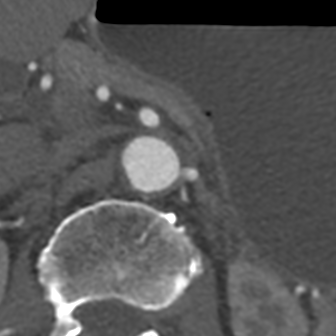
Axial CT angiography image of the aorta.
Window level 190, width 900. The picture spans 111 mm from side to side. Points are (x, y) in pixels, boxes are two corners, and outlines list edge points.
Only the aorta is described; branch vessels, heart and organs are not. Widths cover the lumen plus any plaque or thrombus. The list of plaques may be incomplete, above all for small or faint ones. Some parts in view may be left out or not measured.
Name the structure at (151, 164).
Patent lumen of the aorta.
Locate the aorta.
(125, 138)-(177, 190).
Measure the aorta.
Measuring 18 by 17 mm.
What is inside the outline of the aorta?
Patent lumen: about 400 HU.
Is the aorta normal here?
Single lumen, without aneurysm or stenosis.